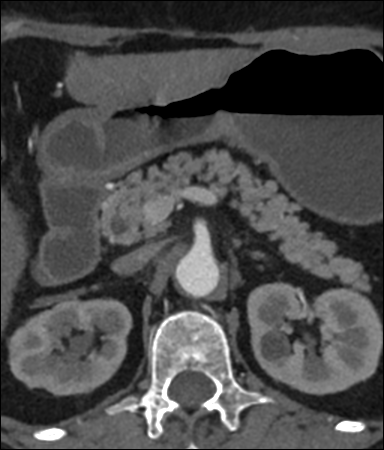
Transverse CT angiogram image through the abdomen.
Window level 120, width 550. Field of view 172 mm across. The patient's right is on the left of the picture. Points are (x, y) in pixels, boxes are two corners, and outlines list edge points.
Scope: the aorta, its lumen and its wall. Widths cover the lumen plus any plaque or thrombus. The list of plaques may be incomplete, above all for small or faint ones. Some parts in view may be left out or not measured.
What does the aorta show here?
Abdominal aorta outline (190, 251) (202, 251) (218, 269) (216, 284) (205, 294) (192, 294) (177, 278) (177, 266): no aneurysm, dissection or stenosis, 20 x 18 mm.